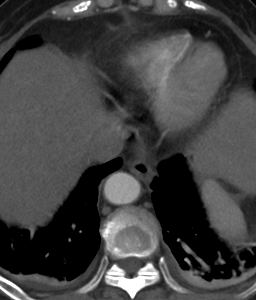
CT angiogram of the chest, axial slice.
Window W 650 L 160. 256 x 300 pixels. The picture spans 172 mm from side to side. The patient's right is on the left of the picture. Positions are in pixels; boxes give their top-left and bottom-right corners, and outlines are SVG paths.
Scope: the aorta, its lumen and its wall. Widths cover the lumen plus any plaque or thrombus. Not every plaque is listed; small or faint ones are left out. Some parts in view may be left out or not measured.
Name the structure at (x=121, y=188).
Contrast-filled lumen of the descending thoracic aorta.
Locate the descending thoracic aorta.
Outline M116 173L130 175L139 185L137 196L130 202L115 203L110 201L105 195V184L107 180Z.
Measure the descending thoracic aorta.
24 x 21 mm.
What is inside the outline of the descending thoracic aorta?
Contrast-filled lumen: near 240 HU.
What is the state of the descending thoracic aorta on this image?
No aneurysm, dissection or stenosis.